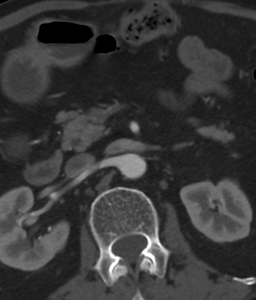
Transverse CT angiogram image through the abdomen.
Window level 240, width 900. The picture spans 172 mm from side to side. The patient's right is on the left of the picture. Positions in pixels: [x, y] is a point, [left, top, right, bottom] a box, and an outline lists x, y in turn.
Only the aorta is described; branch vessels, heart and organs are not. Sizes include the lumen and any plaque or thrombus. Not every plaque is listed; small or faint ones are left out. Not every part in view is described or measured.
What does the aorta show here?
Abdominal aorta [116, 154, 145, 177]: single lumen, without aneurysm or stenosis, about 16 mm wide, cut at a slant. Lumen: about 330 HU.